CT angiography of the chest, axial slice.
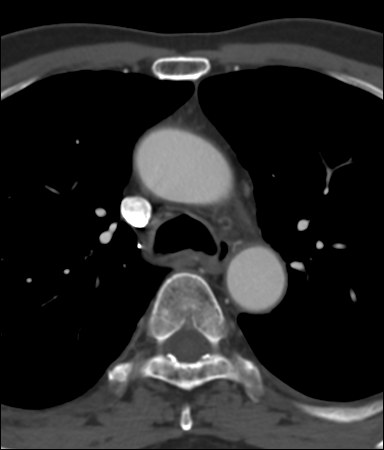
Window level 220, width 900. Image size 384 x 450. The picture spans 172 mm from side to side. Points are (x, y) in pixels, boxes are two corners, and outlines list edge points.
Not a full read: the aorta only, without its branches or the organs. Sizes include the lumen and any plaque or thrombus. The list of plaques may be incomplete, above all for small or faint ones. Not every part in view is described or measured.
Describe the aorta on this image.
Ascending aorta (137, 129)-(230, 203): single lumen, without aneurysm or stenosis, short axis about 31 mm (oblique cut).
Descending aorta (228, 248)-(284, 309): no aneurysm, dissection or stenosis, measuring 28 by 26 mm. Lumen: about 330 HU.